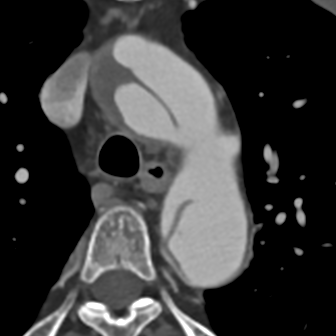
Transverse CT angiography image through the upper chest.
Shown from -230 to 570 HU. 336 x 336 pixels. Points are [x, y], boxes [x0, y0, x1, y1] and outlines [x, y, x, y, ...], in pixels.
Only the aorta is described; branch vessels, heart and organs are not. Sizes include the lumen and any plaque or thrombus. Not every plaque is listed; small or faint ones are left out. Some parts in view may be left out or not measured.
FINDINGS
Aortic arch outline [124, 34, 165, 46, 194, 67, 211, 88, 221, 130, 240, 136, 235, 179, 252, 237, 252, 254, 231, 279, 218, 286, 190, 286, 162, 254, 160, 216, 168, 185, 182, 161, 180, 150, 154, 138, 120, 134, 116, 121, 95, 102, 89, 80, 91, 59]: dissection. Lumen: outline [121, 83, 149, 87, 165, 102, 181, 137, 180, 149, 168, 142, 163, 145, 160, 140, 139, 136, 122, 121, 120, 106, 116, 101, 116, 88]; outline [182, 161, 184, 181, 181, 184, 179, 213, 171, 231, 163, 238, 160, 234, 160, 216, 164, 210, 166, 191]; outline [124, 34, 165, 46, 194, 67, 211, 88, 219, 128, 240, 136, 233, 165, 248, 221, 246, 252, 240, 270, 218, 286, 190, 286, 164, 242, 180, 213, 185, 181, 182, 137, 166, 102, 112, 55, 108, 46]. Non-calcified plaque or thrombus: outline [105, 45, 132, 80, 123, 80, 115, 88, 115, 101, 119, 106, 118, 121, 95, 102, 89, 80, 91, 59], near 40 HU.
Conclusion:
Dissection of the aortic arch.